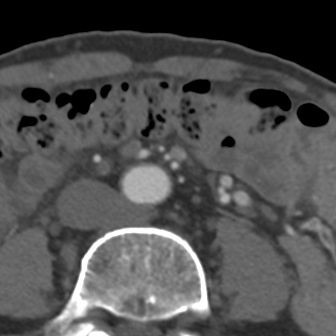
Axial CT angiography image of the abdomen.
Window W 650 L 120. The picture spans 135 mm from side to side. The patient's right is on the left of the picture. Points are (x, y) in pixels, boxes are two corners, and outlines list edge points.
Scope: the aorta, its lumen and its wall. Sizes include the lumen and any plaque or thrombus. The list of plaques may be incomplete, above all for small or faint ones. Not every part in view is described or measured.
Aorta:
Abdominal aorta outline (137, 167) (153, 167) (165, 176) (167, 190) (160, 198) (153, 202) (137, 202) (126, 194) (125, 177): not aneurysmal, dissected or narrowed, 18 x 14 mm.
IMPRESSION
No aneurysm, dissection or stenosis here.